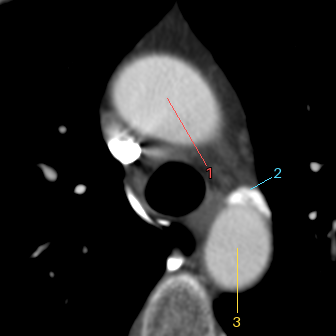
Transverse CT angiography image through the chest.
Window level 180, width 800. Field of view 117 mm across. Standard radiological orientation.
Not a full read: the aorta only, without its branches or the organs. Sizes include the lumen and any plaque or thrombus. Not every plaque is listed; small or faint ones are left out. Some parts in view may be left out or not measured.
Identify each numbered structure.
1. Patent lumen of the ascending aorta.
2. Wall calcification in the descending aorta.
3. Patent lumen of the descending aorta.
No aneurysm, dissection or stenosis here. Atherosclerosis, with calcified plaque.